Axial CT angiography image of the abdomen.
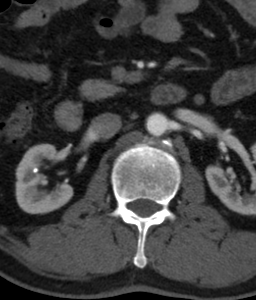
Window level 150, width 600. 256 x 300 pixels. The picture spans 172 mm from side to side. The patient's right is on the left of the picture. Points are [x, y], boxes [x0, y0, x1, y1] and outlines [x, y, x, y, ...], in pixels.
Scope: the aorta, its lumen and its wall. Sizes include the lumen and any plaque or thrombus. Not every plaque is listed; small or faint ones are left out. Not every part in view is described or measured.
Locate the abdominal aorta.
Outline [155, 111, 164, 113, 170, 121, 170, 127, 159, 135, 150, 133, 145, 125, 147, 116].
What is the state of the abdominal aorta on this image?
Single lumen, without aneurysm or stenosis.
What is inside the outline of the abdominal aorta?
Lumen: outline [156, 113, 170, 121, 170, 127, 159, 135, 154, 135, 147, 128, 148, 118], near 300 HU.
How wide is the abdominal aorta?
Measuring 17 by 16 mm.